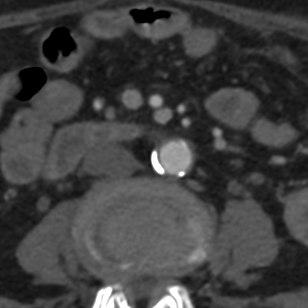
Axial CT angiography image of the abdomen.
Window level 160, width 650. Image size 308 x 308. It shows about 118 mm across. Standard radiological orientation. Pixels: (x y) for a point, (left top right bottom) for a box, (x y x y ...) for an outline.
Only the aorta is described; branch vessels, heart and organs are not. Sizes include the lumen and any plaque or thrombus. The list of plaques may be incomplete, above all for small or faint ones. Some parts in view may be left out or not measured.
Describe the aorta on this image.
Abdominal aorta outline (169 143 184 143 187 146 189 163 182 173 157 171 154 168 152 153): not aneurysmal, dissected or narrowed, short axis about 12 mm (oblique cut). Lumen: outline (169 143 180 143 189 153 189 163 178 173 167 171 169 164 162 163 162 149). Calcified plaque: (155 163), along the right wall.